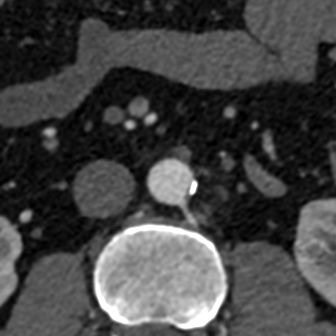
Axial CT angiography image of the abdomen.
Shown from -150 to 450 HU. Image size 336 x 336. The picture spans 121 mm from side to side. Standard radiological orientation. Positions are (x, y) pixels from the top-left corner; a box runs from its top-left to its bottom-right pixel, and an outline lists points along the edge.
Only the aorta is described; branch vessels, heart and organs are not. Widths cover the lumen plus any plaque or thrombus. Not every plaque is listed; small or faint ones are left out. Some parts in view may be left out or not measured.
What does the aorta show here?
Abdominal aorta: (150, 160)-(195, 203)
- finding: not aneurysmal, dissected or narrowed
- size: measuring 17 by 15 mm
- wall calcification: (194, 185), on the left side